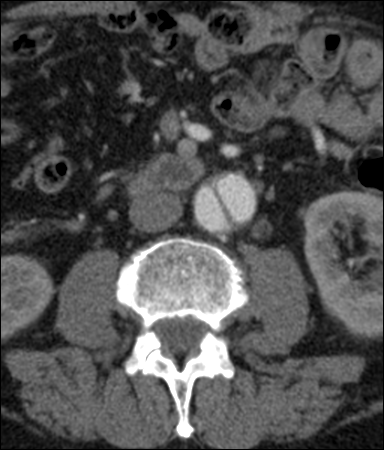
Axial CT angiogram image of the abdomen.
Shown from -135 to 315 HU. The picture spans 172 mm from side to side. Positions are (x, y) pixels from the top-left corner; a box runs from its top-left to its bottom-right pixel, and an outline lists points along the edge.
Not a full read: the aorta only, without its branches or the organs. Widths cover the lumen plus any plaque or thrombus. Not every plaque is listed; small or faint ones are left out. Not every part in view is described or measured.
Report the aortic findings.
Abdominal aorta (195, 174)-(254, 230): dissected, with a true and a false lumen, measuring 29 by 23 mm. True lumen: (238, 196), along the left anterior wall. False lumen: outline (203, 186) (212, 187) (213, 195) (218, 198) (227, 222) (227, 228) (209, 230) (197, 220) (195, 201) (198, 191), on the right posterior side, about 180 HU.